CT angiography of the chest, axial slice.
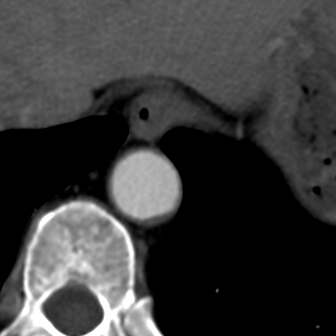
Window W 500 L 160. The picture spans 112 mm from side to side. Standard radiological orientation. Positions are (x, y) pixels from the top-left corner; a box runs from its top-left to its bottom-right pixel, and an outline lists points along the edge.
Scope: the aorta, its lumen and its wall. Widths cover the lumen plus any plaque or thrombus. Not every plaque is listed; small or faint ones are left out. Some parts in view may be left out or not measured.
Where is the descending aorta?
(112, 153)-(177, 222).
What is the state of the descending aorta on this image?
Not aneurysmal, dissected or narrowed.
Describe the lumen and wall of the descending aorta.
Patent lumen: about 260 HU.
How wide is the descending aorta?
About 23 mm across.